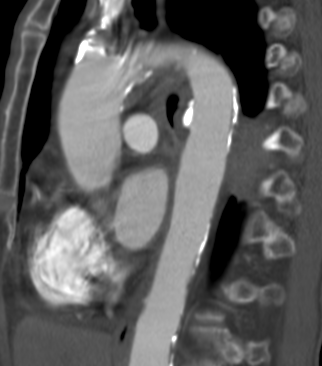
Oblique sagittal (candy-cane) CT angiography reformat of the thoracic aorta.
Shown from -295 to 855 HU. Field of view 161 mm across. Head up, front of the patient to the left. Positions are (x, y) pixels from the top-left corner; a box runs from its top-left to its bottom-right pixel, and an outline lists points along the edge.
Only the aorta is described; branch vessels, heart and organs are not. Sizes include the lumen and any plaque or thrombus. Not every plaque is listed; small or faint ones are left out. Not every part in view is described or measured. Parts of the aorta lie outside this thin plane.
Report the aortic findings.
Aorta from the ascending part to the descending thoracic part outline (80, 44) (101, 44) (114, 54) (123, 47) (200, 49) (236, 88) (237, 123) (217, 210) (186, 289) (172, 365) (123, 365) (123, 357) (191, 133) (181, 120) (194, 90) (179, 60) (144, 66) (120, 102) (119, 148) (107, 183) (80, 186) (59, 128): no aneurysm, dissection or stenosis, greatest width here about 30 mm. Non-calcified wall material: (135, 319); (148, 282); (171, 203). Wall calcification: (81, 50); (122, 60); (174, 338); (189, 113); (202, 245); (235, 106).